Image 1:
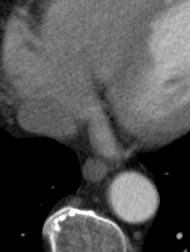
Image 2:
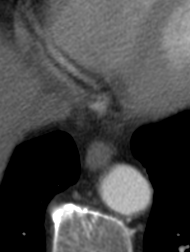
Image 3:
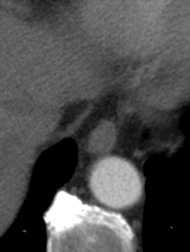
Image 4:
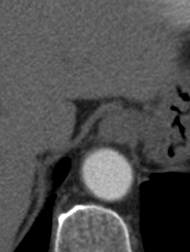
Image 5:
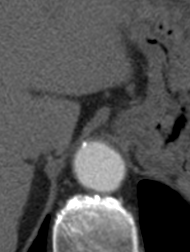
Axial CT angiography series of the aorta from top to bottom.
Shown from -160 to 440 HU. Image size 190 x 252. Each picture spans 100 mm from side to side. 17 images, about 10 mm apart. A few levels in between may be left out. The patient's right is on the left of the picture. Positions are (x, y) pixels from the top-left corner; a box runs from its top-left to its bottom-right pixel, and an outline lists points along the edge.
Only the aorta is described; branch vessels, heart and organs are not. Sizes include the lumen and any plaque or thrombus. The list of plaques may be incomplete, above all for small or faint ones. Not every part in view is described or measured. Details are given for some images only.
Image 5. Aorta (75, 143)-(123, 193): no aneurysm, dissection or stenosis, 28 x 25 mm. Non-calcified plaque or thrombus: (89, 189), on the posterior side.
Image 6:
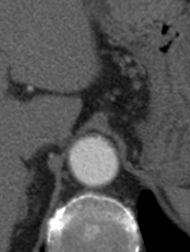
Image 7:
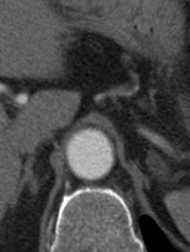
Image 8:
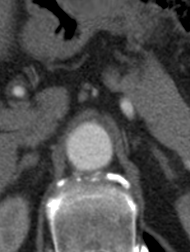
Image 6. Aorta (70, 139)-(117, 188): not aneurysmal, dissected or narrowed, about 26 mm across. Non-calcified plaque or thrombus: (97, 186), along the posterior wall.
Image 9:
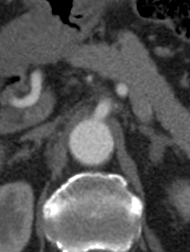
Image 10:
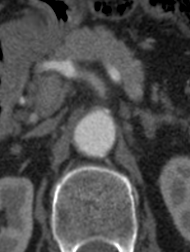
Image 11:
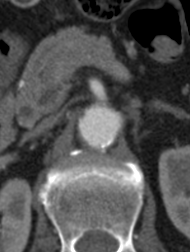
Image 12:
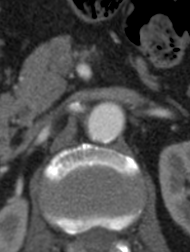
Image 9. Aorta (70, 120)-(111, 163): single lumen, without aneurysm or stenosis, measuring 24 by 22 mm.
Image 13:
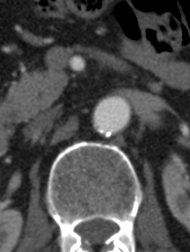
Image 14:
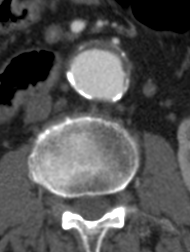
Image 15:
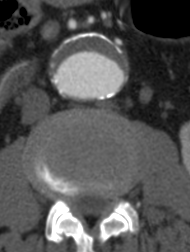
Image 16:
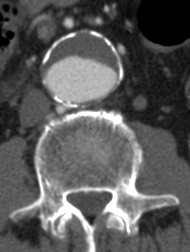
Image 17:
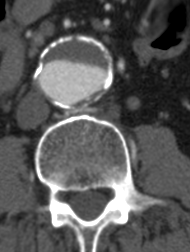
Image 14. Abdominal aorta (66, 41)-(129, 101): aneurysm, measuring 35 by 32 mm. Lumen: (98, 73). Non-calcified plaque or thrombus: (97, 99), on the posterior side; (112, 49), on the anterior side. Calcified plaque: (70, 78), on the right posterior side; (118, 96), along the left posterior wall.
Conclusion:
Aneurysm of the abdominal aorta, seen from images 14 to 17, widest on image 16 (short axis about 40 mm). Calcified plaque and non-calcified plaque or thrombus.